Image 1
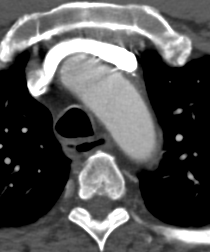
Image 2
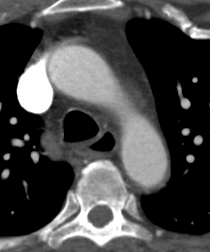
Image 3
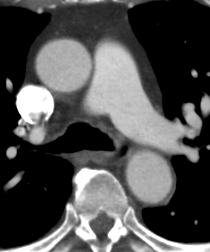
Consecutive axial CT images running from head to feet.
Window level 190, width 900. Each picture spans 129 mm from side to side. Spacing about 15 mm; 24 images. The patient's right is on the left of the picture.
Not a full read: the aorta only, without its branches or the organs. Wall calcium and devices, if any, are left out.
Images 1 to 3: ascending aorta, aortic arch and descending aorta.
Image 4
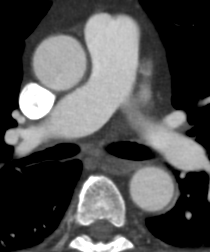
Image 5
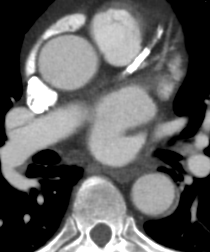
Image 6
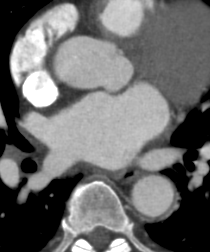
Images 4 to 6: ascending aorta and descending aorta.
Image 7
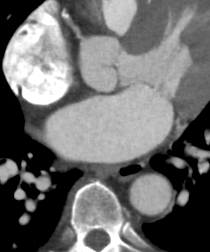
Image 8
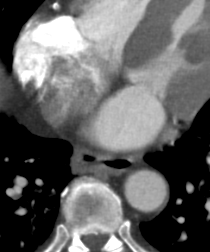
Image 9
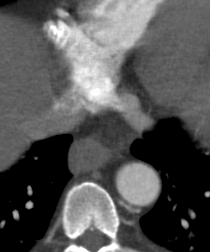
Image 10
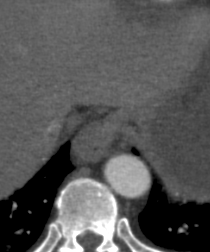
Images 7 to 10: proximal ascending aorta and descending aorta.
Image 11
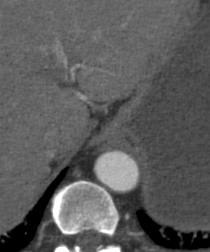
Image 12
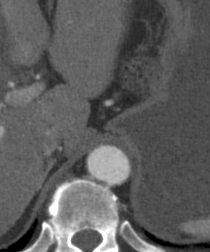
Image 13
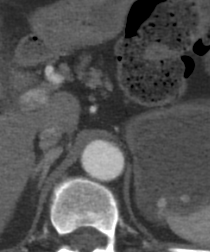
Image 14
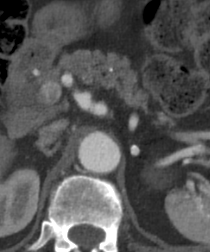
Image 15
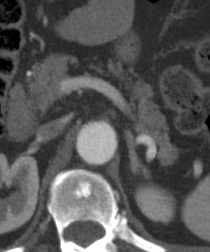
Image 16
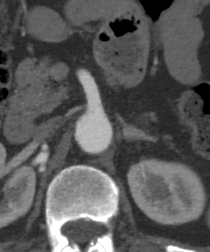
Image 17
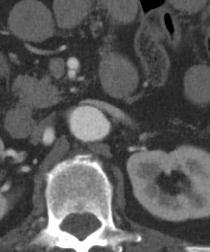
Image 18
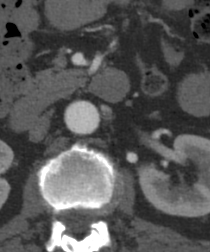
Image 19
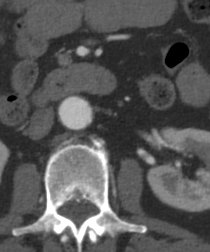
Images 17-19 pass through the abdominal aorta.
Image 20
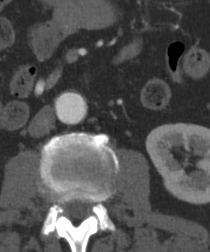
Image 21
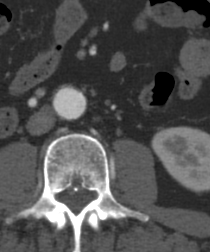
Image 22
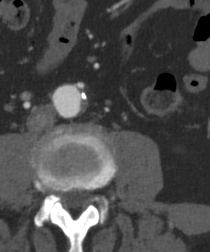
Images 20-22 pass through the abdominal aorta.
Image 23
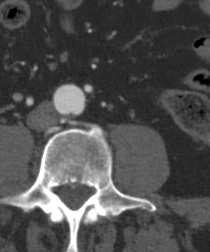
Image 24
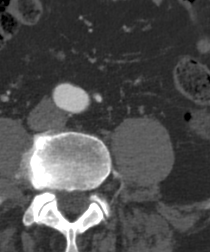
Images 23-24 pass through the abdominal aorta and aortic bifurcation.
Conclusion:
This is an arterial-phase CT angiogram. The aortic blood measures about 370 HU. Aorta of a patient over 70, with age-related change at most.